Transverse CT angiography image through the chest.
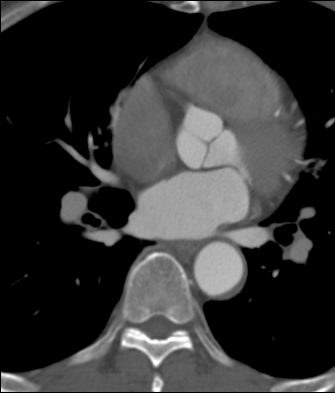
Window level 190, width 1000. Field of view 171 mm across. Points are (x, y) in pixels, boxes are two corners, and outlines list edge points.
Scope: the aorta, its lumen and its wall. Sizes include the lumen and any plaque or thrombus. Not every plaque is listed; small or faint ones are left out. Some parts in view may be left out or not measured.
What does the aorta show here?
[{"segment": "descending thoracic aorta", "location": "(195, 244)-(243, 295)", "finding": "not aneurysmal, dissected or narrowed", "size": "diameter about 26 mm", "contrast-filled lumen": "near 400 HU", "non-calcified plaque or thrombus": "outline (238, 281) (240, 283) (235, 291) (226, 295) (222, 294), on the left posterior side"}]